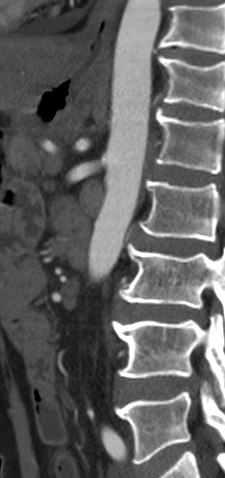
CT angiogram of the abdomen, sagittal view.
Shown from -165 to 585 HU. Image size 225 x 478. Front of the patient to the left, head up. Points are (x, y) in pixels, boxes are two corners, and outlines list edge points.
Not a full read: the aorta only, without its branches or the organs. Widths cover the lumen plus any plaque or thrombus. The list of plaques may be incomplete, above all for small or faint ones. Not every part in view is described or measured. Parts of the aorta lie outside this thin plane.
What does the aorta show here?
Aorta from the descending thoracic part to the abdominal part outline (130, 0) (159, 0) (159, 20) (149, 53) (148, 117) (135, 204) (116, 259) (100, 276) (91, 269) (91, 238) (106, 200) (108, 166) (102, 157) (112, 134) (112, 124) (108, 121) (114, 112) (115, 52): no aneurysm, dissection or stenosis.